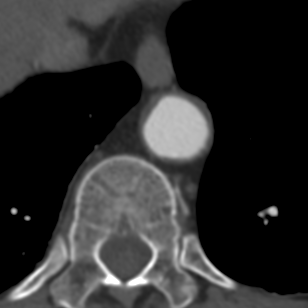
CT angiography of the chest, axial slice.
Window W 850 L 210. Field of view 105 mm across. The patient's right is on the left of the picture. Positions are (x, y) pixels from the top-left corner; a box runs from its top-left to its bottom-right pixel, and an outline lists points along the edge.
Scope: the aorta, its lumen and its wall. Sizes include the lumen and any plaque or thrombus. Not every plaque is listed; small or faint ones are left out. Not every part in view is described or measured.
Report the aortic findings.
Descending aorta: (140, 92)-(210, 158)
- finding: not aneurysmal, dissected or narrowed
- size: 25 x 23 mm
- lumen: about 410 HU